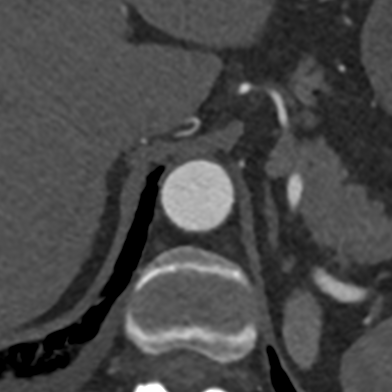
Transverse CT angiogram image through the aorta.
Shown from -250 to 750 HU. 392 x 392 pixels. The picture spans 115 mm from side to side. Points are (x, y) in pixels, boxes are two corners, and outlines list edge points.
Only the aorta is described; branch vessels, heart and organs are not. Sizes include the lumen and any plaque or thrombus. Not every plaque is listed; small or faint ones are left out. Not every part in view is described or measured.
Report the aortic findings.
Aorta: (162, 161)-(231, 229)
- finding: no aneurysm, dissection or stenosis
- size: diameter about 20 mm
- contrast-filled lumen: near 440 HU